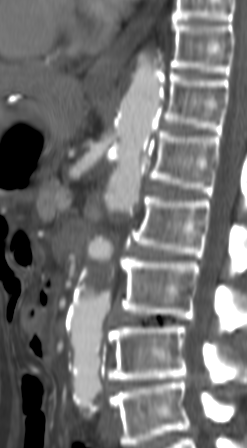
Sagittal CT angiogram reformat of the abdominal aorta.
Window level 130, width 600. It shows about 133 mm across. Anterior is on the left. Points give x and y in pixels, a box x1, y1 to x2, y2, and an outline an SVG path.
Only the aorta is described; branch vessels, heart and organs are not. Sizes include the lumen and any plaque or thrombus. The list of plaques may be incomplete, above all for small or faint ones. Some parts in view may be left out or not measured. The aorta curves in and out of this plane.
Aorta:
Aorta from the diaphragm to the abdominal part outline M144 47L163 56L166 106L151 169L139 178L132 203L140 207L131 219L112 221L103 207L111 178L103 175L113 164L98 145L114 130L118 78Z: non-enhancing thickening of the wall that narrows the lumen, up to about 26 mm wide on this picture. Lumen: outline M142 61L153 67L158 80L157 93L162 100L151 115L149 132H145L139 141L141 151L138 160L142 174L137 199L126 209H111L105 195L119 163L116 158L119 136L115 125L123 114L122 100Z, near 250 HU. Wall thickening: outline M116 160L118 161L116 169L110 177H107L109 167Z; outline M106 206H109L111 210H123L127 219L124 221L107 219Z; outline M145 47H154L158 54L163 57H159L158 54L152 57L150 60L154 62L152 65L143 59L133 75V81L127 93L120 103L114 106L113 100L119 92L118 79L124 77V68L135 58L136 54L144 51Z. Wall calcification: (x=112, y=152); (x=116, y=122); (x=152, y=144); (x=155, y=124); (x=161, y=77).
Abdominal aorta x1=65 y1=231 x2=117 y2=407: non-enhancing wall thickening beside a narrowed lumen, up to about 22 mm wide on this picture. Lumen: outline M103 292L108 293V310L102 318L98 346L101 349L97 353L100 388L92 399L84 401L74 386L79 361H74L70 323L74 306L80 304V298L99 296Z, about 260 HU. Wall thickening: outline M69 342H71L74 350L72 362L68 358Z; outline M85 250L92 257L109 260L111 265L107 269L106 276H113L114 282L111 290L108 289L95 296H81V291L86 292L90 288L84 281L85 263L89 260L83 256Z; outline M101 231H111L115 234L117 243L115 251L112 252L108 241L103 240Z. Wall calcification: (x=68, y=322); (x=75, y=371); (x=78, y=401); (x=103, y=370).
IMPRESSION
Non-enhancing wall thickening of the aorta. Calcified plaque.